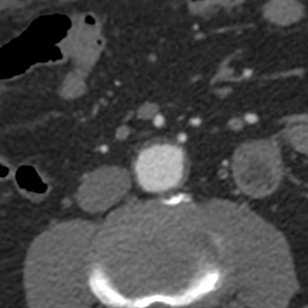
Axial CT angiography image of the abdomen.
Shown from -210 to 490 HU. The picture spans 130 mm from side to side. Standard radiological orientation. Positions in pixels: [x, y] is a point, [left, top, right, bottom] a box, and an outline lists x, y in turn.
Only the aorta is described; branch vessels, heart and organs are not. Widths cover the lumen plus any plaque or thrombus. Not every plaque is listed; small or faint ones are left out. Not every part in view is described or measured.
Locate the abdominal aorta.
[136, 145, 189, 189].
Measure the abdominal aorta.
24 x 19 mm.
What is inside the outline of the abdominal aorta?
Lumen: about 290 HU. Non-calcified wall material: [185, 166], along the left wall.
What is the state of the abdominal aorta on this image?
Single lumen, without aneurysm or stenosis.